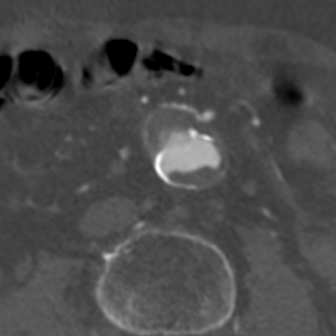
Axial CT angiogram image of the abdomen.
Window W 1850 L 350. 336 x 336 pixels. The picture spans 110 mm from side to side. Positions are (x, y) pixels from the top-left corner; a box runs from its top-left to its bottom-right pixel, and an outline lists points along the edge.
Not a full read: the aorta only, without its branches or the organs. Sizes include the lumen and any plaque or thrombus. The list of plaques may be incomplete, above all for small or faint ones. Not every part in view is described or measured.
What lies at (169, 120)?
Non-calcified plaque or thrombus in the abdominal aorta.
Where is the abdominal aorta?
(148, 102)-(223, 189).
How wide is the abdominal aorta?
Measuring 32 by 23 mm.
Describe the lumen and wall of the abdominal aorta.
Contrast-filled lumen: outline (173, 131) (182, 131) (191, 137) (199, 135) (203, 145) (212, 145) (219, 152) (219, 164) (185, 173) (165, 173) (162, 168) (164, 151) (160, 146), near 690 HU. Non-calcified plaque or thrombus: outline (163, 108) (181, 108) (192, 117) (181, 130) (173, 130) (168, 135) (162, 132) (159, 149) (152, 152) (148, 146) (148, 123), on the right anterior side; outline (205, 166) (220, 172) (212, 183) (183, 183) (178, 178) (179, 174), on the left posterior side. Calcified plaque: (158, 169), along the right posterior wall; (193, 133), along the left anterior wall; (206, 138), along the left wall.
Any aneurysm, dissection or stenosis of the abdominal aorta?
Aneurysmal.